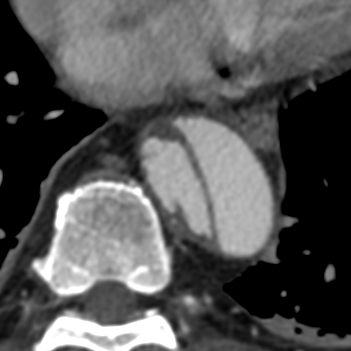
CT angiogram of the chest, axial slice.
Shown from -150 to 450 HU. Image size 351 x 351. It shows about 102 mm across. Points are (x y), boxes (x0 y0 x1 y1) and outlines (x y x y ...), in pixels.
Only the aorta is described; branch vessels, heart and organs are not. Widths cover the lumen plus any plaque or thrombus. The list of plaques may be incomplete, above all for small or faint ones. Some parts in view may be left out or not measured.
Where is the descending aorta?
(144 118 272 255).
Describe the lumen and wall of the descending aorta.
True lumen: outline (149 141 170 141 184 148 205 194 210 233 195 232 177 202 172 211 162 204 144 165 148 156 144 146), on the right side. False lumen: outline (188 118 209 120 237 134 267 178 272 224 265 240 248 255 234 255 235 244 226 251 217 240 217 215 204 174 177 122), on the left side, near 270 HU.
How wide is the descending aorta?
Short axis about 29 mm (oblique cut).
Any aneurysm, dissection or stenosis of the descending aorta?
Dissected, with a true and a false lumen.